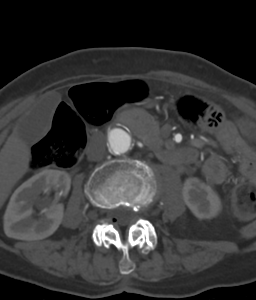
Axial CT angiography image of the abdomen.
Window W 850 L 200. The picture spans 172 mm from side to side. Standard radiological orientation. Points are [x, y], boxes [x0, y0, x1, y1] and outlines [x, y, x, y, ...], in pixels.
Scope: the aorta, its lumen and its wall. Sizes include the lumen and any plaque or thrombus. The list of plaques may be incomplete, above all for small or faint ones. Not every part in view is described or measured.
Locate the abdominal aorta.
Outline [115, 127, 125, 128, 130, 133, 133, 140, 133, 145, 129, 149, 119, 153, 113, 151, 107, 139, 107, 133].
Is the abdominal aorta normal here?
Single lumen, without aneurysm or stenosis.
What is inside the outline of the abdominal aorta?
Patent lumen: [119, 140].
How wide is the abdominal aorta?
Diameter about 18 mm.